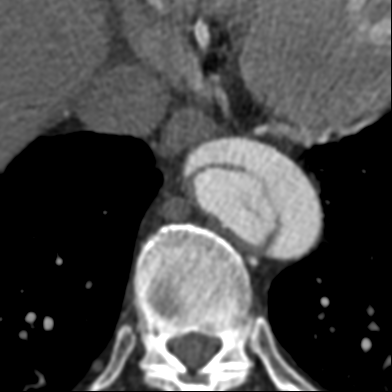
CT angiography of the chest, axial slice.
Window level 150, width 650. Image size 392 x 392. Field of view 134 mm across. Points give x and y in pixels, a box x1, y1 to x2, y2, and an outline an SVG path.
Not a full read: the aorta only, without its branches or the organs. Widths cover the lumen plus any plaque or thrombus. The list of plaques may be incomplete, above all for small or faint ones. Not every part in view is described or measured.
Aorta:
Descending thoracic aorta outline M221 139H246L269 147L284 156L305 177L318 206V228L312 242L300 254L277 256L263 242H249L232 230H223L217 217L200 204L196 185L188 175V160L200 147Z: dissected, with a true and a false lumen, short axis about 31 mm (oblique cut). True lumen: outline M208 168L245 172L261 190L271 208V229L262 240H245L200 204L194 180L198 174L204 175Z, along the right wall. False lumen: outline M221 139H246L269 147L284 156L305 177L318 206V228L312 242L300 254L277 256L272 251L282 228L280 214L272 212L266 186L256 185L243 165L212 161L188 170V160L200 147Z, along the left wall, near 300 HU.
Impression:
Dissection of the descending thoracic aorta.